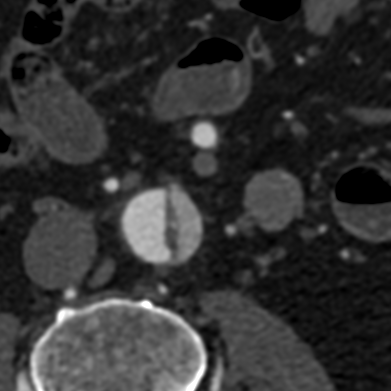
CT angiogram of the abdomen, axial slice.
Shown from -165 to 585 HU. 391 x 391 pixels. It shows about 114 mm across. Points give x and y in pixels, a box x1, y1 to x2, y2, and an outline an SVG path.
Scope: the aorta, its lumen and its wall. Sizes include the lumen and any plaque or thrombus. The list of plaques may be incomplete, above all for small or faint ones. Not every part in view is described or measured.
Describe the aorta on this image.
Abdominal aorta: outline M151 189H176L195 208L200 231L197 246L186 257L151 262L144 260L127 241L122 229L127 203Z
- finding: dissection
- size: measuring 23 by 22 mm
- true lumen: (x=143, y=224), on the right side
- false lumen: (x=190, y=221), on the left side, near 230 HU